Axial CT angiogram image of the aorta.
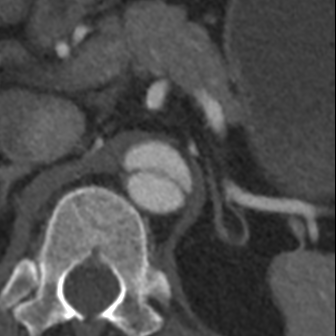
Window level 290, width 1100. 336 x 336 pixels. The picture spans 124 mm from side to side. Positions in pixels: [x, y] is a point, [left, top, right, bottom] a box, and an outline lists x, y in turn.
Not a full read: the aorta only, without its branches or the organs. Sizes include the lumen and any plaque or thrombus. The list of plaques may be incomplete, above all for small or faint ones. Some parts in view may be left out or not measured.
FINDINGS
Aorta [124, 140, 192, 212]: dissected, with a true and a false lumen, 28 x 23 mm. True lumen: outline [139, 171, 154, 173, 170, 186, 178, 187, 184, 196, 183, 202, 175, 210, 166, 212, 139, 205, 128, 190, 128, 177], along the posterior wall, near 420 HU. False lumen: [150, 158], on the anterior side, about 410 HU.
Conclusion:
Dissection of the aorta.